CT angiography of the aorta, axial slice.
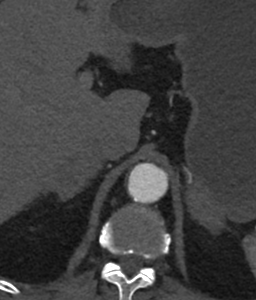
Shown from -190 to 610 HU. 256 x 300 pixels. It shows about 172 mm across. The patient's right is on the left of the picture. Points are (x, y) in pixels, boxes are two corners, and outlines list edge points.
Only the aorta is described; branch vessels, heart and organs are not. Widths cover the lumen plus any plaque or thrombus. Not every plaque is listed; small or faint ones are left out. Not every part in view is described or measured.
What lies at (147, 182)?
Lumen of the aorta.
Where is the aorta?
Outline (141, 164) (151, 164) (161, 169) (165, 174) (165, 189) (154, 201) (134, 200) (130, 193) (129, 184) (131, 173).
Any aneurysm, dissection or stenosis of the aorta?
Not aneurysmal, dissected or narrowed.
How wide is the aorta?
About 26 mm across.
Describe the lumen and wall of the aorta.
Lumen: near 340 HU.